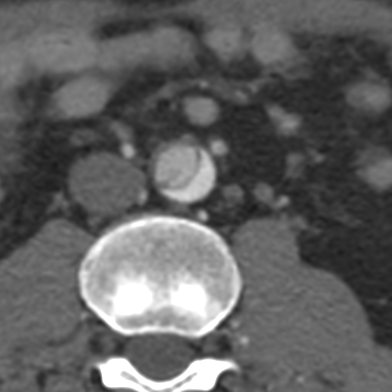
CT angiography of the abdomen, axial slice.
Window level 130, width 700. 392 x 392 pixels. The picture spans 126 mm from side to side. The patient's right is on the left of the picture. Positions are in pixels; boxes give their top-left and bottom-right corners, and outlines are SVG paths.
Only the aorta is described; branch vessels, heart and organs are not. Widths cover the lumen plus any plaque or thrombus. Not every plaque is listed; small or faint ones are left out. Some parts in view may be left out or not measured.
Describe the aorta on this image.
Abdominal aorta: outline M167 140H180L209 155L214 166V184L200 198L190 202L174 200L154 178L150 157L154 149Z
- finding: dissection, with two lumens
- size: measuring 22 by 18 mm
- true lumen: outline M174 146L194 148L199 166L188 183L171 187L167 181L156 178V164L160 155Z, near 220 HU
- false lumen: outline M203 152L209 155L214 166V184L190 202L170 198L164 189L188 184L196 176Z, along the left posterior wall, about 320 HU
- non-calcified wall material: (x=162, y=148), along the right anterior wall, near 60 HU